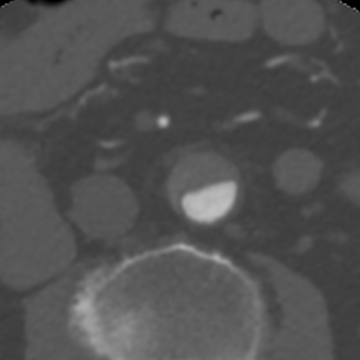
Transverse CT angiography image through the abdomen.
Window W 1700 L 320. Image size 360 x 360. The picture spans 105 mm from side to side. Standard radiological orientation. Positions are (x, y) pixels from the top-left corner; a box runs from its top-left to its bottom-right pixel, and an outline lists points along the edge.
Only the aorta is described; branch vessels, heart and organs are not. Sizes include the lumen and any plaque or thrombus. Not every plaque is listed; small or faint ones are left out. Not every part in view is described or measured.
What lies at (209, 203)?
True lumen of the abdominal aorta.
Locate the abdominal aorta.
(168, 154)-(240, 222).
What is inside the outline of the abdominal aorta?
True lumen: outline (223, 180) (236, 183) (236, 198) (221, 218) (198, 222) (184, 213) (181, 199) (185, 193), on the left posterior side. False lumen: outline (189, 154) (226, 157) (238, 169) (240, 181) (223, 179) (185, 192) (180, 199) (184, 214) (179, 217) (168, 202) (168, 175), along the right anterior wall, about 110 HU.
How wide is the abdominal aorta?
22 x 20 mm.
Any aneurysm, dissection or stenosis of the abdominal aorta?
Dissection.